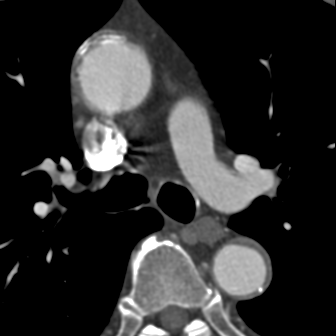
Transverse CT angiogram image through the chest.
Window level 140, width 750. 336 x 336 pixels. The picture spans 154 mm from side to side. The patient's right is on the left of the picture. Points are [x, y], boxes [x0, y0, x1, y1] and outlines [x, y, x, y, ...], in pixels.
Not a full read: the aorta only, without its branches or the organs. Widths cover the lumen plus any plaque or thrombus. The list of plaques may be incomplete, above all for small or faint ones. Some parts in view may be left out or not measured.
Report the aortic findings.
Ascending aorta: [76, 29, 149, 113]
- finding: borderline in width, below aneurysm size; no dissection or stenosis
- size: 39 x 32 mm
Descending aorta: [215, 237, 271, 294]
- finding: single lumen, without aneurysm or stenosis
- size: 27 x 26 mm
- contrast-filled lumen: outline [226, 246, 246, 247, 259, 254, 265, 266, 261, 285, 248, 293, 234, 294, 219, 284, 215, 274, 215, 259], about 290 HU
- non-calcified plaque or thrombus: [250, 243], on the left anterior side
- calcified plaque: [260, 289], along the left posterior wall